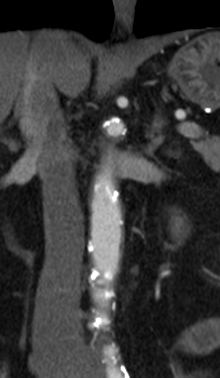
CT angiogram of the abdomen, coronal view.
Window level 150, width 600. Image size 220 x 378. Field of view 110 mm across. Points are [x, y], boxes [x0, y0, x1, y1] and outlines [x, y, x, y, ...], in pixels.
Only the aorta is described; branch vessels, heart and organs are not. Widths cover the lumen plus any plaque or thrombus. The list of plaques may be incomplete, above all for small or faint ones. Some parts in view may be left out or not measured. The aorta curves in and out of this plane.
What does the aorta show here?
Abdominal aorta [88, 174, 122, 283]: single lumen, without aneurysm or stenosis, only partly in this plane. Calcified plaque: [91, 248]; [94, 275]; [115, 193].